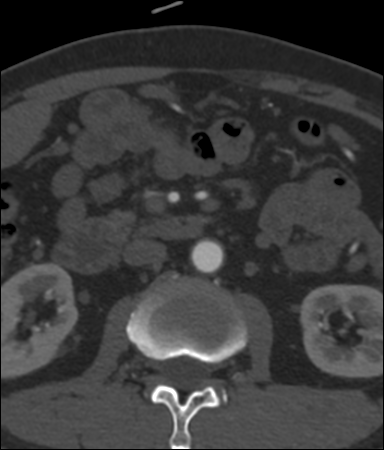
CT angiogram of the abdomen, axial slice.
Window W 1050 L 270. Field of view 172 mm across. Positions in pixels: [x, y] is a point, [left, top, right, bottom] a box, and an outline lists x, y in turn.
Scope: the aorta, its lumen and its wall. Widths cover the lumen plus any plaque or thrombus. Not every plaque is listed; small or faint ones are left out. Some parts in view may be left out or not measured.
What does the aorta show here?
Abdominal aorta [192, 240, 222, 272]: not aneurysmal, dissected or narrowed, about 14 mm across.